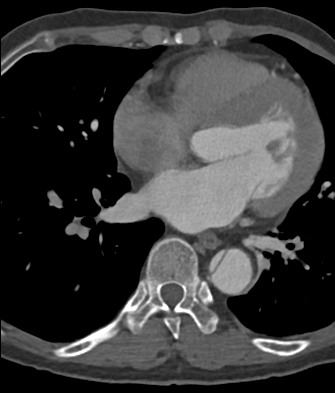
Transverse CT angiography image through the chest.
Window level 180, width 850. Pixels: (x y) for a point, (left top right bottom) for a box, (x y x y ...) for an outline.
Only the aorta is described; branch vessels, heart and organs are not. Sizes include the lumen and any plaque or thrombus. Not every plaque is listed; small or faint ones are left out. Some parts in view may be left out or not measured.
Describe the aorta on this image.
[{"segment": "descending aorta", "location": "(208 248 252 294)", "finding": "dissection, with two lumens", "true lumen": "outline (223 249 225 251 222 257 210 273 208 266 211 259), on the right anterior side, near 300 HU", "false lumen": "(233 273), about 290 HU"}]